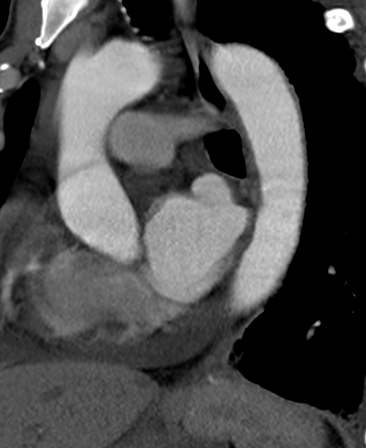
CT angiography, oblique sagittal view along the aortic arch.
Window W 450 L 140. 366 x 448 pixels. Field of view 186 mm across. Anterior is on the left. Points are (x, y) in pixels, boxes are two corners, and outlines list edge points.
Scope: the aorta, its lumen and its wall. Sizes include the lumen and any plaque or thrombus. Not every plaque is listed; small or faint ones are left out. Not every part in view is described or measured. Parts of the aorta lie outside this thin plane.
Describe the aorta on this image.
[{"segment": "aorta from the ascending part to the arch", "location": "outline (112, 40) (143, 45) (160, 65) (157, 80) (149, 91) (125, 103) (114, 113) (102, 134) (99, 147) (125, 196) (62, 216) (58, 202) (62, 143) (59, 97) (64, 77) (78, 53) (99, 50)", "finding": "not aneurysmal, dissected or narrowed", "size": "up to about 33 mm wide on this picture"},
{"segment": "aorta from the arch to the descending thoracic part", "location": "outline (228, 44) (261, 53) (290, 82) (307, 157) (293, 251) (275, 285) (243, 307) (235, 304) (235, 280) (264, 201) (252, 142) (235, 102) (212, 68) (212, 51)", "finding": "not aneurysmal, dissected or narrowed", "size": "up to about 29 mm wide on this picture"}]